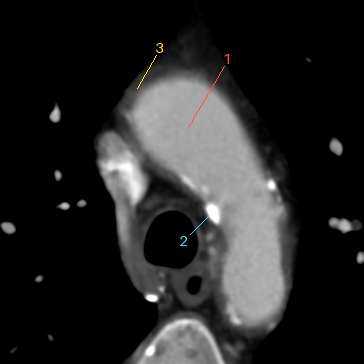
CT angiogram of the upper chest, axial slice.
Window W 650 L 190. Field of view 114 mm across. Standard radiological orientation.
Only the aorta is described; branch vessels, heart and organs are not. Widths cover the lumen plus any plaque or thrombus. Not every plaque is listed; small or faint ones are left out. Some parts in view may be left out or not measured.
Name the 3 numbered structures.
1. Patent lumen of the aortic arch.
2. Calcified plaque in the aortic arch.
3. Non-calcified wall material in the aortic arch.
No aneurysm, dissection or stenosis here. Atherosclerosis, with calcified and non-calcified wall material.